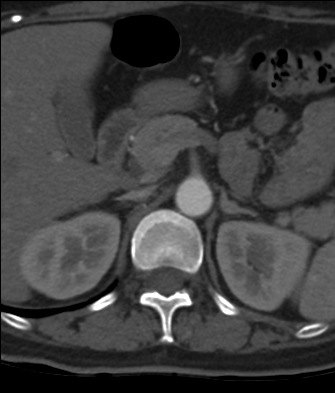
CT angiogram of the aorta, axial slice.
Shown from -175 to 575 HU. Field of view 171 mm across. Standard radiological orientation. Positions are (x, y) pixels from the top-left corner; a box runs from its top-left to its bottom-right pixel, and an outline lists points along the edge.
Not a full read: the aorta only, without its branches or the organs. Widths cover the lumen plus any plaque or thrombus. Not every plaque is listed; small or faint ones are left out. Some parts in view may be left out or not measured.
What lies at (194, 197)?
Lumen of the aorta.
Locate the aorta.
(177, 177)-(211, 215).
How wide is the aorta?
About 19 mm across.
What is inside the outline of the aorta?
Lumen: about 290 HU.
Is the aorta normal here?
Normal.